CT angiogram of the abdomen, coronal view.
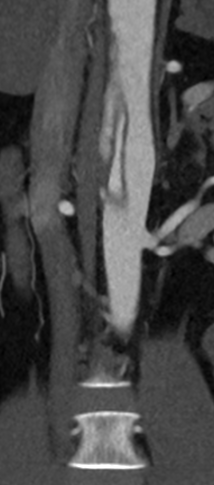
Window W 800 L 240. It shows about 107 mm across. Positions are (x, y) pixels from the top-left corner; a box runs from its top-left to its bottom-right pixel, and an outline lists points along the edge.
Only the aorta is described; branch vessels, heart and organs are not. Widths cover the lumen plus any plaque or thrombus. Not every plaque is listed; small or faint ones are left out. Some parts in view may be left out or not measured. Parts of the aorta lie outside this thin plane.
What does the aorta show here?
[{"segment": "aorta from the descending thoracic part to the abdominal part", "location": "(102, 0)-(154, 326)", "finding": "part of a dissection that this cut does not show well", "size": "only partly in this plane", "true lumen": "outline (121, 116) (125, 119) (119, 147) (121, 149) (119, 153) (121, 186) (119, 193) (113, 193) (109, 189) (108, 182) (115, 157) (116, 133)", "false lumen": "(108, 130); outline (109, 96) (115, 97) (110, 123) (107, 122) (106, 110); (126, 224)"}]